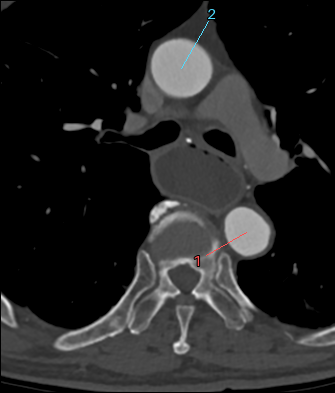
Transverse CT angiography image through the chest.
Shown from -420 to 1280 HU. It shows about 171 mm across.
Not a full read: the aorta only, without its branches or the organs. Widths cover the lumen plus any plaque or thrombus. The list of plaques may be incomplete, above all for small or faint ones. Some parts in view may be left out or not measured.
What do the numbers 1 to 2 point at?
1. Contrast-filled lumen of the descending thoracic aorta.
2. Contrast-filled lumen of the ascending aorta.
No aneurysm, dissection or stenosis here.